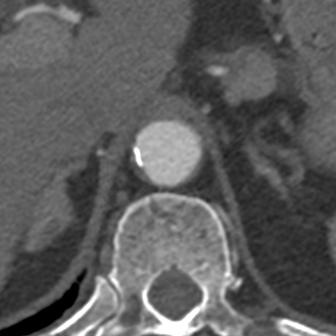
CT angiogram of the aorta, axial slice.
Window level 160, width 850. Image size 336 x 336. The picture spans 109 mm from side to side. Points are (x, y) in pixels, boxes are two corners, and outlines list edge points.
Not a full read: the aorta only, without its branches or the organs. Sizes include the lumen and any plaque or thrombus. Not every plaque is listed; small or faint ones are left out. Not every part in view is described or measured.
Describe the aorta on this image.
Aorta outline (159, 120) (177, 120) (199, 138) (199, 166) (188, 179) (177, 184) (148, 181) (134, 167) (136, 137) (151, 122): single lumen, without aneurysm or stenosis, diameter about 22 mm. Lumen: about 320 HU. Wall calcification: (137, 152), along the right wall.